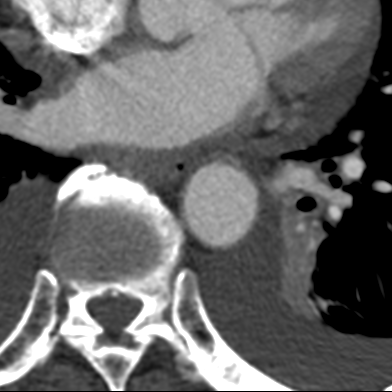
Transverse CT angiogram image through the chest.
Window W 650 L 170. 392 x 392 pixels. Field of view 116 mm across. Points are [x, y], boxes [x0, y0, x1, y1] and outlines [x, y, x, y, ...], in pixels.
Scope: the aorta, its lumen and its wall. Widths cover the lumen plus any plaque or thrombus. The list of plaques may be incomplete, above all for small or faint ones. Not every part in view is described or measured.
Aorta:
Descending thoracic aorta [180, 166, 256, 244]: no aneurysm, dissection or stenosis, measuring 24 by 22 mm.
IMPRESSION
No aneurysm, dissection or stenosis here.